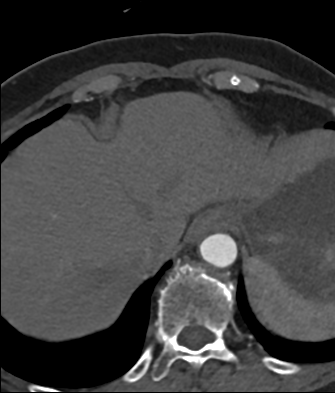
Axial CT angiogram image of the aorta.
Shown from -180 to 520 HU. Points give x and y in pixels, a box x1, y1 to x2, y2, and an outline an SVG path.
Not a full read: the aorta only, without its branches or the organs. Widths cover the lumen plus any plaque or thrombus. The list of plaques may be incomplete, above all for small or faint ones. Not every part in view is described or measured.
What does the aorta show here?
Aorta: x1=200 y1=234 x2=236 y2=266
- finding: single lumen, without aneurysm or stenosis
- lumen: near 360 HU